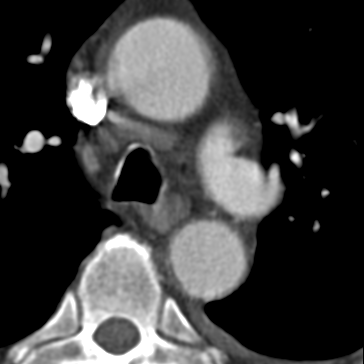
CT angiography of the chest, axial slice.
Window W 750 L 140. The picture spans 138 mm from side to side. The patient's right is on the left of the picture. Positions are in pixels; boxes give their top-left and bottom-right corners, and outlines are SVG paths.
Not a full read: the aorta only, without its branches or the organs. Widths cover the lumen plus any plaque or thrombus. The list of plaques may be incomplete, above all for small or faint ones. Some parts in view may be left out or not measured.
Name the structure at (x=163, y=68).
Lumen of the ascending aorta.
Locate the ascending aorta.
Outline M156 18L173 20L188 27L197 38L206 61V93L200 104L182 118H155L140 113L127 95L117 90L109 79V63L116 44L136 25Z.
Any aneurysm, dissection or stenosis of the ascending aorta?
Slightly wide (borderline), with no dissection or stenosis.
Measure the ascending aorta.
Diameter about 38 mm.
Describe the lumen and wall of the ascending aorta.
Lumen: about 280 HU.
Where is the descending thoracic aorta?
Outline M198 222L225 225L236 235L243 249L244 268L241 275L230 288L214 297L191 295L173 279L169 271L173 241L188 225Z.
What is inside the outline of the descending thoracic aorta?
Lumen: about 270 HU.
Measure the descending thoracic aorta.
Diameter about 29 mm.
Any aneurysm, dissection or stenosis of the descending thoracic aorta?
Not aneurysmal, dissected or narrowed.